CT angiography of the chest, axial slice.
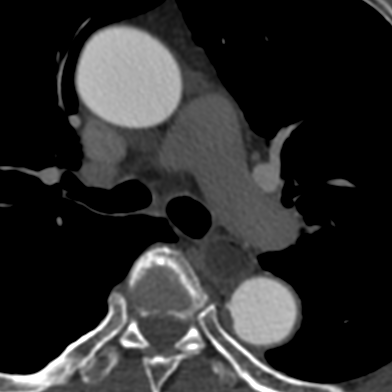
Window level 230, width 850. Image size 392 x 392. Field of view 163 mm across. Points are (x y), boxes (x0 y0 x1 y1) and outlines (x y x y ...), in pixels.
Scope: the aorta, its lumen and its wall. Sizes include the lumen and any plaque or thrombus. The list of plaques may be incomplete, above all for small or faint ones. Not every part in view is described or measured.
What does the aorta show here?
Ascending aorta (77 29 180 126): mildly dilated, about 42 mm across.
Descending aorta (228 279 294 342): single lumen, without aneurysm or stenosis, about 27 mm across.